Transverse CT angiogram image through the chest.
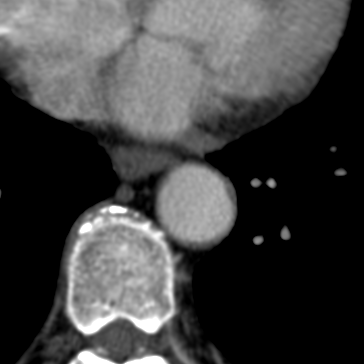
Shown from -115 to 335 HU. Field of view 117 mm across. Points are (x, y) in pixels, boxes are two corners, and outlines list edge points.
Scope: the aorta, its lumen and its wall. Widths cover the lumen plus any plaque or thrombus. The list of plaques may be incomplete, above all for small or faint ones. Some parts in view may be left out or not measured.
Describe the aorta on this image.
Descending thoracic aorta: (156, 163)-(236, 247)
- finding: no aneurysm, dissection or stenosis
- size: measuring 28 by 26 mm
- contrast-filled lumen: (195, 205), near 180 HU